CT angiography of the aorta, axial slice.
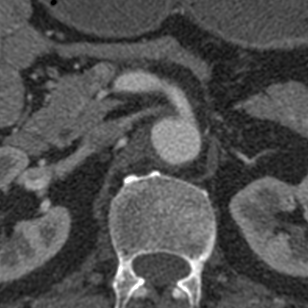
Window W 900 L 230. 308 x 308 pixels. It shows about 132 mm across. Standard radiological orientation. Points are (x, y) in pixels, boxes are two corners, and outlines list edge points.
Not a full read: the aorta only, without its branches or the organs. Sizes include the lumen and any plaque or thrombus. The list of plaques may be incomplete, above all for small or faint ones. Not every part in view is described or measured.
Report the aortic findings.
Aorta (152, 114)-(198, 162): not aneurysmal, dissected or narrowed, 21 x 20 mm.